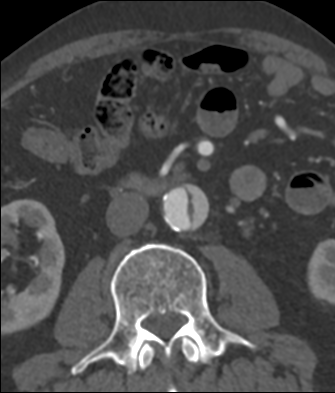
Axial CT angiography image of the abdomen.
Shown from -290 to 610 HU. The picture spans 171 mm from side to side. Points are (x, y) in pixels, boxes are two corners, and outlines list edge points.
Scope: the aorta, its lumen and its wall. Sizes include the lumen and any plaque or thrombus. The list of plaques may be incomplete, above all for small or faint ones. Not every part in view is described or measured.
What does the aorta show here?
Abdominal aorta (162, 186)-(207, 230): dissection, 24 x 23 mm. True lumen: (175, 204), along the right wall, about 340 HU. False lumen: (201, 207), on the left side, near 230 HU. Calcified plaque: (165, 197), along the right anterior wall; (176, 228), on the right posterior side.